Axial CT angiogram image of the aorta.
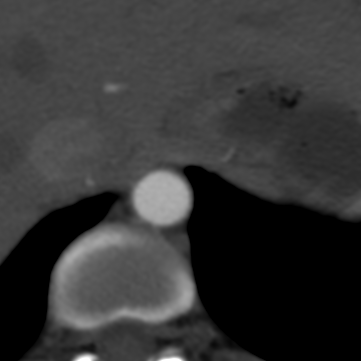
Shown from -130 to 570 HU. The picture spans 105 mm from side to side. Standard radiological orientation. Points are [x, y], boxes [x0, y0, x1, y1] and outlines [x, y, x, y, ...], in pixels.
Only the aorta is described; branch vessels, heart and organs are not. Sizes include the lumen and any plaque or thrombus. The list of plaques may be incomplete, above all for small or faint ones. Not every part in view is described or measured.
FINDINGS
Aorta [133, 171, 190, 225]: normal, diameter about 16 mm.
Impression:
Normal aorta here.